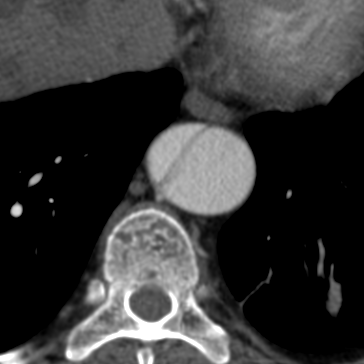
Transverse CT angiography image through the chest.
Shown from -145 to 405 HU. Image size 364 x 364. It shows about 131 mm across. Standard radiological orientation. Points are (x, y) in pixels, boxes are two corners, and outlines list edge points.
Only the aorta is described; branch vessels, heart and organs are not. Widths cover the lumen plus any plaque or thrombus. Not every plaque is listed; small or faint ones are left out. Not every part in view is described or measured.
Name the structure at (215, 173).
False lumen of the descending thoracic aorta.
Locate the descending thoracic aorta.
Outline (181, 125) (222, 129) (246, 146) (252, 159) (252, 178) (245, 194) (230, 208) (218, 212) (184, 208) (167, 197) (162, 184) (152, 176) (150, 150) (168, 131).
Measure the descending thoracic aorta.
38 x 31 mm.
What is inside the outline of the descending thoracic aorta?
True lumen: (164, 153), on the right anterior side. False lumen: outline (207, 129) (221, 129) (240, 140) (252, 160) (252, 178) (245, 194) (234, 205) (218, 212) (184, 208) (163, 192) (163, 186) (171, 180) (170, 175) (180, 165) (182, 156) (197, 136), along the left posterior wall, about 220 HU.
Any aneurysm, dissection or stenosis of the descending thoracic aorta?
Dissected, with a true and a false lumen.